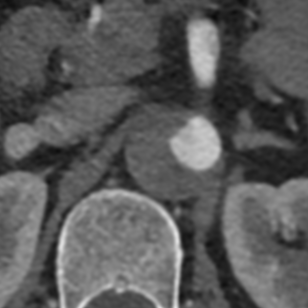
CT angiogram of the abdomen, axial slice.
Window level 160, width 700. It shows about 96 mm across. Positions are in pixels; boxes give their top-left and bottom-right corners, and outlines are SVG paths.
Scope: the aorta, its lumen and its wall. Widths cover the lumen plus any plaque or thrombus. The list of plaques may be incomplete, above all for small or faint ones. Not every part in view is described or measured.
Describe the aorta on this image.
Abdominal aorta x1=129 y1=108 x2=219 y2=195: dissection, with two lumens, measuring 28 by 27 mm. True lumen: (x=197, y=145), along the left wall, about 320 HU. False lumen: (x=155, y=161), near 60 HU.